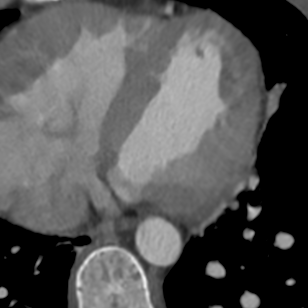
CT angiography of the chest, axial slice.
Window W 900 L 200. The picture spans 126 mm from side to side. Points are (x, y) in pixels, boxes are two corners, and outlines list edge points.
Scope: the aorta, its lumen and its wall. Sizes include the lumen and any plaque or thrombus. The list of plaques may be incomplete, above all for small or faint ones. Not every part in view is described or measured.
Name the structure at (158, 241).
Patent lumen of the descending thoracic aorta.
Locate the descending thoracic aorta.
(136, 218)-(179, 265).
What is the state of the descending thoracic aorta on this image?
Not aneurysmal, dissected or narrowed.
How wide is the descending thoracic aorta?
20 x 17 mm.
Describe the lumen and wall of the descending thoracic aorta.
Patent lumen: near 330 HU.